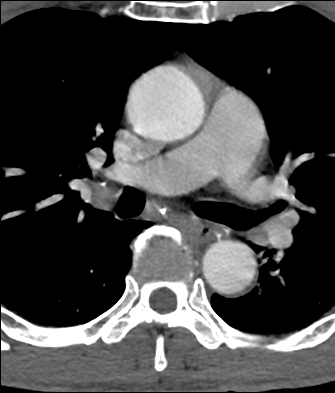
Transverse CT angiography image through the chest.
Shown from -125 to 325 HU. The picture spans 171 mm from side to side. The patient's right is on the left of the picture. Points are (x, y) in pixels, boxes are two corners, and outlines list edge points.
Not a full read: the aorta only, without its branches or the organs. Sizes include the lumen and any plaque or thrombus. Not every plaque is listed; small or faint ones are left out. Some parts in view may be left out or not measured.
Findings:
Ascending aorta outline (161, 66) (193, 68) (209, 84) (210, 101) (203, 121) (191, 134) (182, 139) (161, 140) (135, 133) (128, 120) (127, 102) (132, 86) (145, 73): mildly dilated, about 41 mm across. Non-calcified wall material: outline (184, 67) (195, 69) (206, 79) (210, 88) (208, 104) (204, 101) (199, 85) (183, 70), along the left anterior wall.
Descending aorta outline (219, 237) (240, 242) (252, 250) (254, 274) (252, 279) (240, 290) (217, 291) (203, 274) (203, 257): single lumen, without aneurysm or stenosis, measuring 28 by 27 mm. Lumen: about 220 HU.
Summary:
Mild dilatation of the ascending aorta. Atherosclerosis, with non-calcified plaque or thrombus.